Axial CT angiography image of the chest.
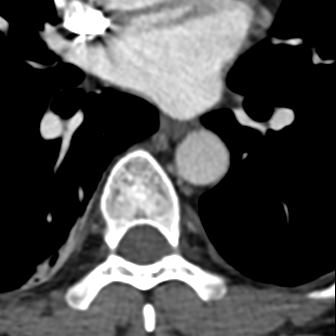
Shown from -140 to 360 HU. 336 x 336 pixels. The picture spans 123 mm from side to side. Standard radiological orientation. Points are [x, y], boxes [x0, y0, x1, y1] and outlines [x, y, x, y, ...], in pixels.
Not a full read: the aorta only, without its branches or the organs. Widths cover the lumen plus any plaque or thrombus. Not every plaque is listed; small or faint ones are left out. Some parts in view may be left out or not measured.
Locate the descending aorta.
[175, 131, 227, 185].
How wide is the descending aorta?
Diameter about 20 mm.
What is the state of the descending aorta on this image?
Unremarkable.
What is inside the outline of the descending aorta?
Lumen: near 200 HU.